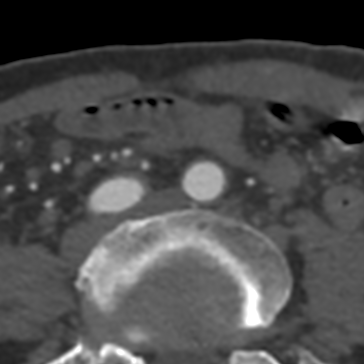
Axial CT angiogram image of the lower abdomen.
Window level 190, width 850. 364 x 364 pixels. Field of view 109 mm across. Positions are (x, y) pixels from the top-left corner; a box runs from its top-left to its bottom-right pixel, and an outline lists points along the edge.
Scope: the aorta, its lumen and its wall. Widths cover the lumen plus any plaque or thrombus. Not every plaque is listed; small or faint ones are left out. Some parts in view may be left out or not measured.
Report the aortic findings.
[{"segment": "left iliac artery", "location": "(183, 162)-(224, 201)", "finding": "not aneurysmal, dissected or narrowed", "size": "about 12 mm across", "contrast-filled lumen": "about 340 HU"}]